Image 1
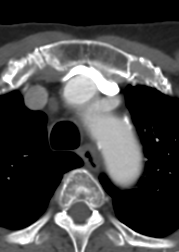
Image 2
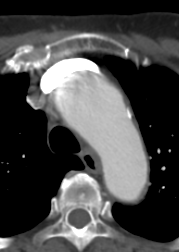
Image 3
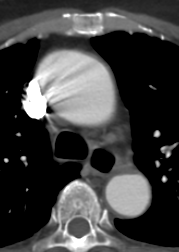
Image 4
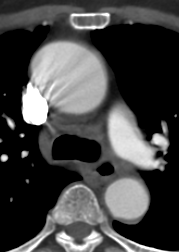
CT angiography of the aorta, axial stack going downward.
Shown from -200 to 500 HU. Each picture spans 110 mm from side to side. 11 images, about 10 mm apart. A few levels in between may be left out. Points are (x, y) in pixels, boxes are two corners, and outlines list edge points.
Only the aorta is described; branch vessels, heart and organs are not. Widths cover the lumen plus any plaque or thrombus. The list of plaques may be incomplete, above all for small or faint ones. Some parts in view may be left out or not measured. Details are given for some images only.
Image 1. Aortic arch outline (81, 105) (106, 105) (114, 114) (124, 114) (127, 117) (129, 124) (139, 136) (140, 148) (144, 157) (144, 166) (134, 184) (121, 187) (117, 186) (111, 180) (103, 156) (78, 113) (78, 108): single lumen, without aneurysm or stenosis, cut lengthwise, about 25 mm wide. Wall calcification: (126, 120).
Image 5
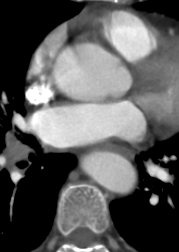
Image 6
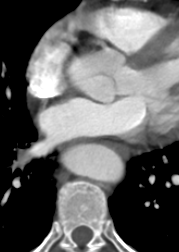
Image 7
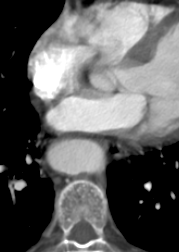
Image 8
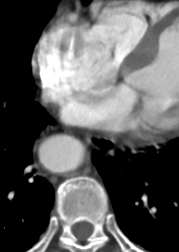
Image 8. Descending thoracic aorta (39, 135)-(84, 172): single lumen, without aneurysm or stenosis, short axis about 23 mm (oblique cut).
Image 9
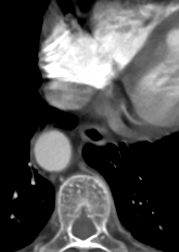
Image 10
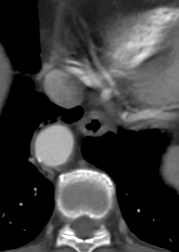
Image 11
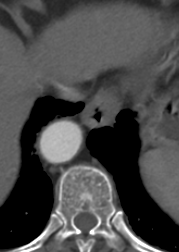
Image 10. Aorta (35, 125)-(74, 165): no aneurysm, dissection or stenosis, diameter about 26 mm.
Summary:
Mild dilatation of the ascending aorta and aortic arch, seen from images 2 to 4. No dissection or stenosis on these images. Atherosclerosis, with calcified plaque and non-calcified plaque or thrombus.